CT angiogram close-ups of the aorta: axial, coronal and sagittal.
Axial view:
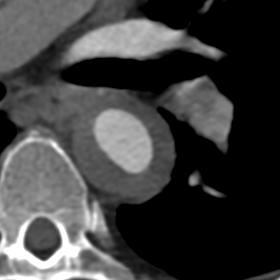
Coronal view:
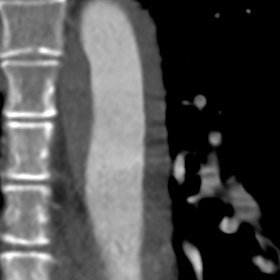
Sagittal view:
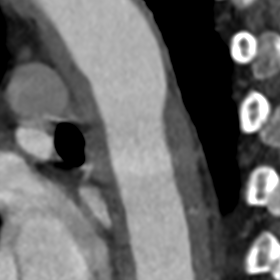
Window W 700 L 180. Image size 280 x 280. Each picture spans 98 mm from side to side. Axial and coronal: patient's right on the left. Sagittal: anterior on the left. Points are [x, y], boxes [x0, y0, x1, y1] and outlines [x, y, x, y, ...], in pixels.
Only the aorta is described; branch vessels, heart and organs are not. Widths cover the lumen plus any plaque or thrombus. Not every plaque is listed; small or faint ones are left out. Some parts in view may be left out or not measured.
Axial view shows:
Descending thoracic aorta outline [92, 93, 129, 93, 142, 98, 162, 116, 174, 155, 174, 174, 166, 184, 146, 194, 114, 194, 98, 186, 82, 170, 75, 155, 75, 120, 82, 101]: non-enhancing thickening of the wall that narrows the lumen, 40 x 33 mm. Contrast-filled lumen: outline [106, 110, 121, 110, 145, 128, 151, 140, 151, 158, 144, 169, 127, 171, 98, 144, 94, 122], taking 30% of the vessel's area, near 300 HU. Wall thickening: [109, 174], nearly circumferential, near 60 HU.
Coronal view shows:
Descending thoracic aorta outline [68, 47, 159, 48, 176, 279, 110, 279, 106, 265, 95, 265, 106, 262, 102, 254, 81, 237, 89, 207, 73, 187, 77, 164, 67, 156, 71, 128, 60, 122, 58, 94]: non-enhancing thickening of the wall that narrows the lumen, greatest width here about 34 mm. Contrast-filled lumen: [116, 155]. Wall thickening: [77, 94]; [156, 256].
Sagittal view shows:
Descending thoracic aorta outline [50, 53, 168, 54, 160, 59, 197, 149, 193, 185, 205, 200, 210, 279, 121, 271, 129, 267, 111, 240, 123, 212, 104, 203, 82, 152, 88, 121]: non-enhancing thickening of the wall that narrows the lumen, greatest width here about 34 mm. Contrast-filled lumen: [130, 92]. Wall thickening: [88, 109]; [181, 153].
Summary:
Non-enhancing wall thickening of the descending thoracic aorta.